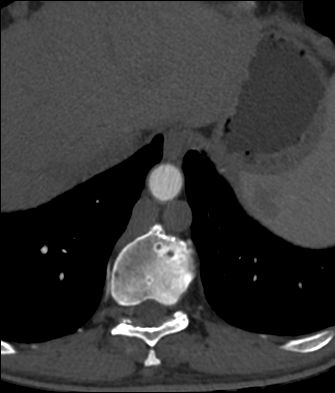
Axial CT angiogram image of the chest.
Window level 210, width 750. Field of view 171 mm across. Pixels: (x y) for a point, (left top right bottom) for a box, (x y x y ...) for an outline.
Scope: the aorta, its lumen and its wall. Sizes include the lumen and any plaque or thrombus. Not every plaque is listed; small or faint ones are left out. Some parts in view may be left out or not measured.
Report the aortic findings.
Descending thoracic aorta: outline (161 164 171 164 181 174 180 190 166 201 157 199 149 190 148 185 149 176)
- finding: not aneurysmal, dissected or narrowed
- size: diameter about 18 mm